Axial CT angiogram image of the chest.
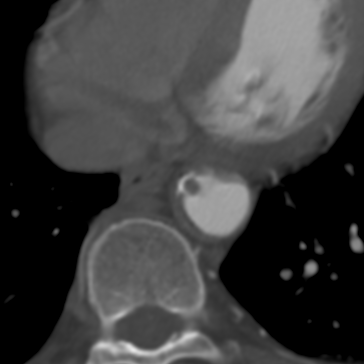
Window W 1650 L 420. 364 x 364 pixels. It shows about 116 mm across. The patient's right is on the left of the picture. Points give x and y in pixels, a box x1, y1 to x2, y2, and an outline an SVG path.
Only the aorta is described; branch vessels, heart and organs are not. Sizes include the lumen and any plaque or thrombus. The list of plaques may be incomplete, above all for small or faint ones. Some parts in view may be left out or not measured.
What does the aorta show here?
Descending thoracic aorta outline M181 166L211 170L219 176H238L245 183L250 192V206L233 232L201 239L179 223L171 207V185Z: single lumen, without aneurysm or stenosis, 27 x 22 mm. Lumen: (x=220, y=205), along the left wall. Non-calcified plaque or thrombus: outline M178 201L182 202L189 220L207 235L206 239L190 234L179 223L175 213Z, on the right posterior side, about 90 HU.